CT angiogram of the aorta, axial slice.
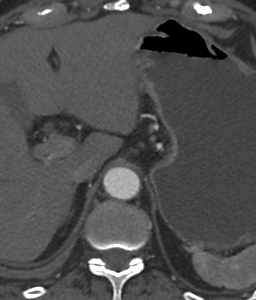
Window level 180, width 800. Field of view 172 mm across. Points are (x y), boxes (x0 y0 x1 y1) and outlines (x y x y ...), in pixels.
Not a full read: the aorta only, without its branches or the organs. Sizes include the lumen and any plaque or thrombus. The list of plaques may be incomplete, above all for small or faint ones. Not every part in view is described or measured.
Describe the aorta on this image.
Aorta: (104 167 139 198)
- finding: no aneurysm, dissection or stenosis
- size: 25 x 21 mm
- contrast-filled lumen: near 320 HU